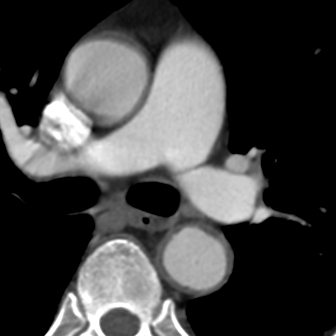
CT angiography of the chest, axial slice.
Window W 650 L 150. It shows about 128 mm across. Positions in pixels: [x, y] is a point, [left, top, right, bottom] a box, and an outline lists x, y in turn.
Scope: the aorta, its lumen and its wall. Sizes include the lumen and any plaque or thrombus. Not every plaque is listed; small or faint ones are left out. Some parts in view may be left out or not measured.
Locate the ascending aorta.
[66, 42, 144, 115].
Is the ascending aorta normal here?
Single lumen, without aneurysm or stenosis.
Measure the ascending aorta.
31 x 28 mm.
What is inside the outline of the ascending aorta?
Lumen: about 240 HU.
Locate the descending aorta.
[156, 216, 234, 294].
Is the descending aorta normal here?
No aneurysm, dissection or stenosis.
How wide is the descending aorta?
Diameter about 30 mm.
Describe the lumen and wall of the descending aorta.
Lumen: outline [184, 228, 197, 228, 223, 249, 225, 269, 221, 278, 210, 287, 182, 285, 166, 269, 166, 248], about 270 HU. Non-calcified plaque or thrombus: [213, 229], around most of the circumference.